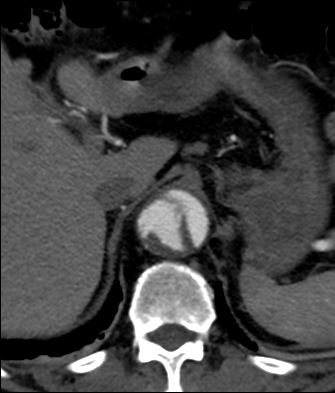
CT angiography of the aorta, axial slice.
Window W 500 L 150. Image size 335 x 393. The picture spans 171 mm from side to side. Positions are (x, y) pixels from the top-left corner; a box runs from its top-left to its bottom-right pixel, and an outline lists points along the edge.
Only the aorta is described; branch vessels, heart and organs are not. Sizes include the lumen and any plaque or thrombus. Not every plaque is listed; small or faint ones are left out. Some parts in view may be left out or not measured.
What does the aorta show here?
Aorta (138, 190)-(206, 249): dissection, with two lumens, 35 x 28 mm. True lumen: (170, 237), on the posterior side. False lumen: (201, 229), on the left side, about 260 HU.